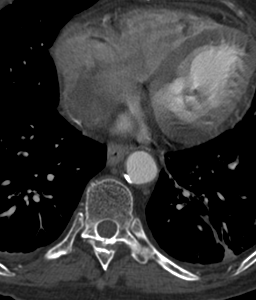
CT angiogram of the chest, axial slice.
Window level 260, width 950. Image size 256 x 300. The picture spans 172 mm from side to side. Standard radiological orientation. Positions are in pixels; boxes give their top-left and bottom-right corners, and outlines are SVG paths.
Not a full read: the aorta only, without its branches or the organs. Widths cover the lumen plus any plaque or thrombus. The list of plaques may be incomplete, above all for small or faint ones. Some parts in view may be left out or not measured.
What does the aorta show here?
[{"segment": "descending thoracic aorta", "location": "x1=125 y1=151 x2=156 y2=183", "finding": "single lumen, without aneurysm or stenosis", "size": "23 x 21 mm", "wall calcification": "(x=127, y=177), on the right posterior side"}]